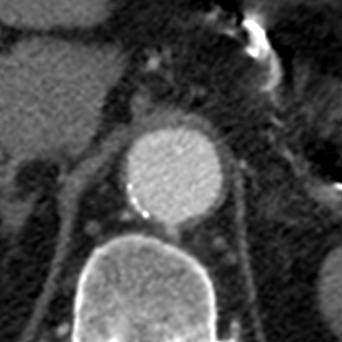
Transverse CT angiography image through the aorta.
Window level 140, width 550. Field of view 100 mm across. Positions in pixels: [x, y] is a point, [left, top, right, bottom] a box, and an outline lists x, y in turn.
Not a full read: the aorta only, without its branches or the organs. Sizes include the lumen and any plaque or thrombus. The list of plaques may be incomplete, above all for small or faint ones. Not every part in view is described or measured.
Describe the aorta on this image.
Aorta [123, 128, 225, 232]: not aneurysmal, dissected or narrowed, about 30 mm across. Non-calcified wall material: [192, 222], on the posterior side, about 70 HU.